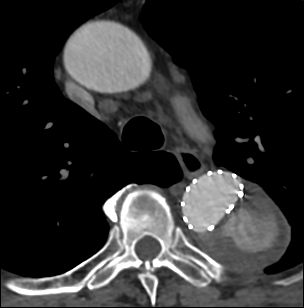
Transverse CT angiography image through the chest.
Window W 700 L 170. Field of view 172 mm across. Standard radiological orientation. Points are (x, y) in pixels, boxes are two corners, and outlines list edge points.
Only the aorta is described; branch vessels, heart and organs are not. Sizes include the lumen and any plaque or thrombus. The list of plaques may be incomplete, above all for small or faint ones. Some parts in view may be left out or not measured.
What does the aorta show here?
Ascending aorta outline (96, 21) (109, 21) (126, 27) (144, 45) (150, 58) (150, 71) (141, 83) (126, 90) (100, 91) (87, 88) (70, 75) (64, 63) (66, 44) (82, 26): dilated, diameter about 45 mm.
Descending aorta outline (210, 173) (228, 173) (235, 179) (248, 181) (258, 186) (267, 195) (269, 201) (288, 220) (291, 230) (288, 244) (269, 266) (257, 271) (233, 270) (225, 266) (200, 244) (192, 224) (184, 213) (184, 194) (201, 176): dissected and aneurysmal, measuring 66 by 47 mm. True lumen: (208, 198), along the right anterior wall. False lumen: (230, 228), near 180 HU. Non-calcified wall material: outline (241, 180) (258, 186) (267, 195) (269, 201) (284, 214) (291, 230) (284, 251) (269, 266) (257, 271) (237, 271) (225, 266) (200, 244) (196, 235) (196, 232) (202, 234) (206, 231) (210, 232) (224, 214) (227, 215) (235, 206) (235, 202) (243, 194), along the left posterior wall, near 50 HU. A stent is in place; its struts show as bright spots around the lumen.
The ascending aorta is spared here and on the rest of the scan: Stanford type B.